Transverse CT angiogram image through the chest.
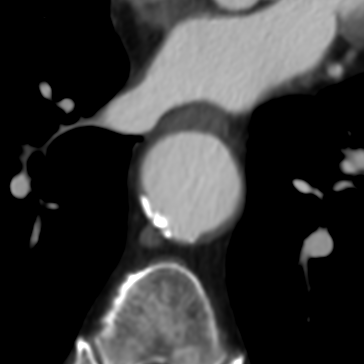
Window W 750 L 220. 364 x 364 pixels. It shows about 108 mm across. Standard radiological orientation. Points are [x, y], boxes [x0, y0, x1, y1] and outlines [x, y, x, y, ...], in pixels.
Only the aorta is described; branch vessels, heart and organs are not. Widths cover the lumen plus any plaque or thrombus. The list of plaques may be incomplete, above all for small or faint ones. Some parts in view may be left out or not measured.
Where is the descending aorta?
[140, 132, 238, 240].
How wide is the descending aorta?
Measuring 33 by 29 mm.
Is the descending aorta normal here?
Mildly dilated; no dissection or stenosis.
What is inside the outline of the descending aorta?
Contrast-filled lumen: near 370 HU. Non-calcified plaque or thrombus: [222, 226], on the left posterior side, about 100 HU. Calcified plaque: [158, 221], along the right posterior wall.